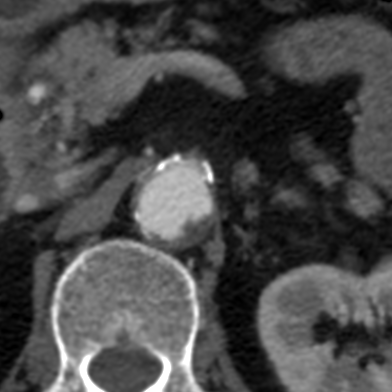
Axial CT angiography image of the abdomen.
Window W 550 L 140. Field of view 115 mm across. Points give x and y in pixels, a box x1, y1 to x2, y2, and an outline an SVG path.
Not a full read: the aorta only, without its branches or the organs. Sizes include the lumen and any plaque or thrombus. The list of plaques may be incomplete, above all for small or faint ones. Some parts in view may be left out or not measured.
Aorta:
Abdominal aorta x1=136 y1=159 x2=214 y2=247: no aneurysm, dissection or stenosis, about 25 mm across. Lumen: outline M183 161H194L201 169V180L210 196V212L196 219L189 217L178 235L162 238L139 222L140 196L149 177L161 175L165 168L173 170Z, near 250 HU. Non-calcified plaque or thrombus: outline M205 213H212V221L200 238L179 247L167 243L181 233V226L188 219L196 220Z, on the left posterior side. Calcified plaque: (x=161, y=166), along the anterior wall; (x=209, y=176), on the left anterior side.
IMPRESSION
No aneurysm, dissection or stenosis here. Atherosclerosis, with calcified and non-calcified wall material.